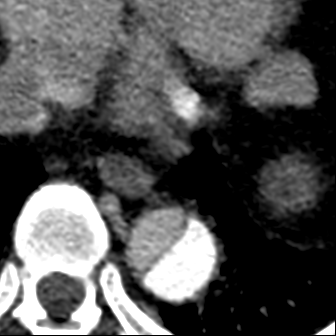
CT angiography of the chest, axial slice.
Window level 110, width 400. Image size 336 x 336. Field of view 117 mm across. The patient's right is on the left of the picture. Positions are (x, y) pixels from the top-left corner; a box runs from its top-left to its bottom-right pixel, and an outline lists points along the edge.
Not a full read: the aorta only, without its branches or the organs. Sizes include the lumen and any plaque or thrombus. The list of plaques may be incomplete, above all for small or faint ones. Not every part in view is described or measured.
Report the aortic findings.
Descending thoracic aorta outline (161, 207) (181, 207) (194, 213) (214, 239) (215, 264) (208, 281) (183, 300) (168, 300) (156, 295) (139, 280) (128, 260) (128, 240) (134, 226) (147, 213): dissection, with two lumens, measuring 33 by 30 mm. True lumen: outline (155, 211) (174, 211) (181, 221) (171, 229) (175, 235) (169, 248) (160, 257) (149, 260) (148, 266) (138, 268) (129, 255) (132, 250) (130, 242) (139, 221), on the right anterior side. False lumen: outline (189, 217) (201, 222) (214, 239) (214, 269) (208, 281) (192, 296) (168, 300) (148, 289) (143, 284) (143, 275) (188, 226), on the left posterior side, near 330 HU. Non-calcified wall material: (185, 215), on the anterior side.